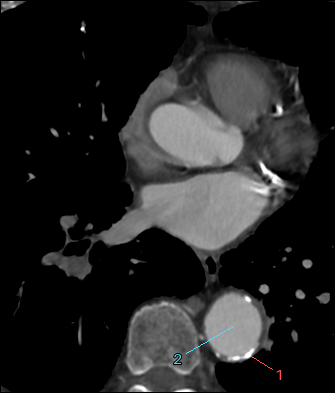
Transverse CT angiogram image through the chest.
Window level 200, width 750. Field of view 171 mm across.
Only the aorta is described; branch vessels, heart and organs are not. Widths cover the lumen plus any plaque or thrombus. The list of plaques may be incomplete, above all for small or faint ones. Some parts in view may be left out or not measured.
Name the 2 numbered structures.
1. Calcified plaque in the descending aorta.
2. Lumen of the descending aorta.
Mild dilatation of the descending aorta. Atherosclerosis, with calcified plaque.